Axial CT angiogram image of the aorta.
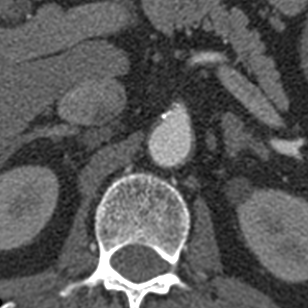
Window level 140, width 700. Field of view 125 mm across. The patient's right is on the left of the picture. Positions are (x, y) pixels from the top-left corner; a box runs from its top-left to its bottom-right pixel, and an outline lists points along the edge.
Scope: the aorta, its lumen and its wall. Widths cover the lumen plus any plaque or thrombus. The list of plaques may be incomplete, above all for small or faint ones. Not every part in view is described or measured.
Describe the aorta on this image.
[{"segment": "aorta", "location": "outline (170, 112) (179, 112) (186, 117) (189, 147) (177, 162) (166, 165) (154, 158) (149, 141) (162, 124) (162, 117)", "finding": "single lumen, without aneurysm or stenosis", "size": "short axis about 16 mm (oblique cut)", "calcified plaque": "(164, 116), on the anterior side"}]